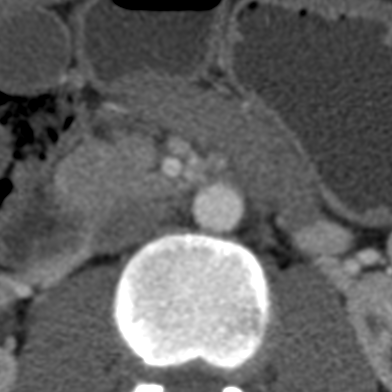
Axial CT angiogram image of the abdomen.
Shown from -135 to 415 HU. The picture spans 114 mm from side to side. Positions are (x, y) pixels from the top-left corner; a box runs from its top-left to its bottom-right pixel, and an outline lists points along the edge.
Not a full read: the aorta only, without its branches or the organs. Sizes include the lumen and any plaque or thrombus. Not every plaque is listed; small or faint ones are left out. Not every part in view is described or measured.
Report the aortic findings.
Abdominal aorta outline (212, 183) (228, 183) (242, 200) (240, 217) (228, 231) (212, 231) (195, 218) (195, 196): normal, diameter about 14 mm.